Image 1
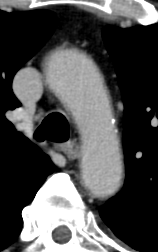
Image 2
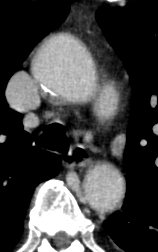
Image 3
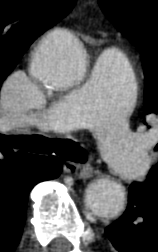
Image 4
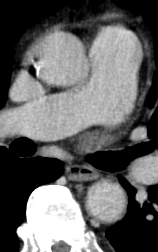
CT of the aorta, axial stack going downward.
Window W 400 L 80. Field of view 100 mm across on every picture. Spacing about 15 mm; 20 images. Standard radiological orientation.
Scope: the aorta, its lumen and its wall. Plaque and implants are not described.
Images 1-4 pass through the ascending aorta, aortic arch and descending thoracic aorta.
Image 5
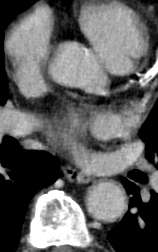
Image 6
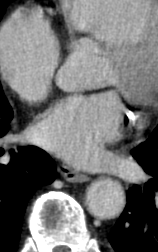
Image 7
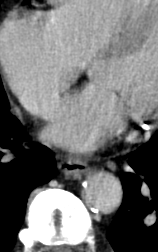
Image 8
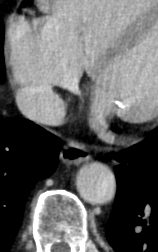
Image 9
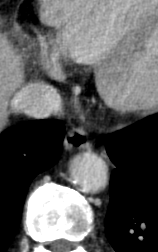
Images 5-9 pass through the ascending aorta and descending thoracic aorta.
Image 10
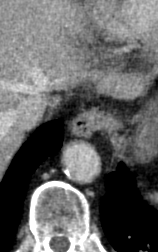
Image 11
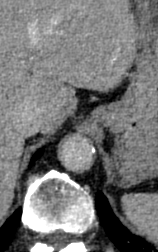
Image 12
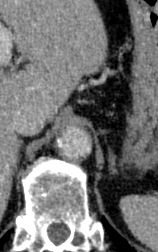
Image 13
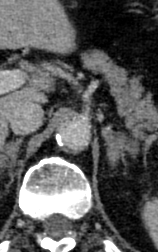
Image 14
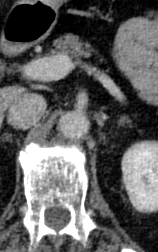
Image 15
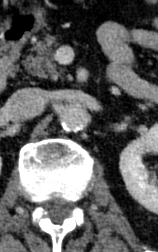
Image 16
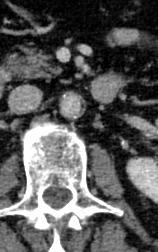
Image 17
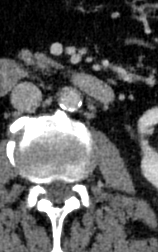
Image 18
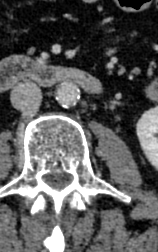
Images 14-18 pass through the abdominal aorta.
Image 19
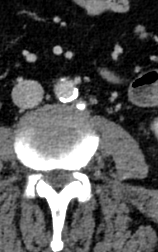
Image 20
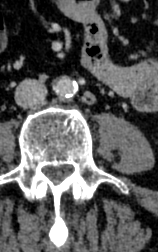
Images 19 to 20: abdominal aorta.
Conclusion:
Venous phase. The aortic blood measures about 150 HU. No significant aortic disease.